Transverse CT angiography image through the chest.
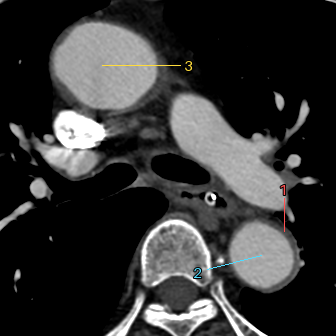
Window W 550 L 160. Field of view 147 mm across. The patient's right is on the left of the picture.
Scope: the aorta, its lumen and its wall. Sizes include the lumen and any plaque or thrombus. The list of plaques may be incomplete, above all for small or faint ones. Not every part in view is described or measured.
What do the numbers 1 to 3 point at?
1. Non-calcified plaque or thrombus in the descending thoracic aorta.
2. Patent lumen of the descending thoracic aorta.
3. Patent lumen of the ascending aorta.
Mild dilatation of the ascending aorta. Atherosclerosis, with non-calcified plaque or thrombus.